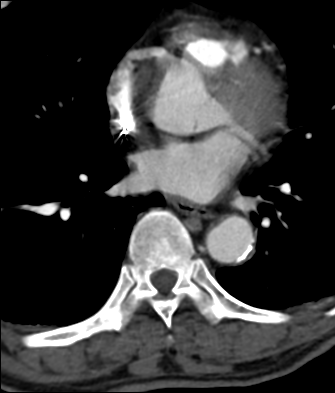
Axial CT angiogram image of the chest.
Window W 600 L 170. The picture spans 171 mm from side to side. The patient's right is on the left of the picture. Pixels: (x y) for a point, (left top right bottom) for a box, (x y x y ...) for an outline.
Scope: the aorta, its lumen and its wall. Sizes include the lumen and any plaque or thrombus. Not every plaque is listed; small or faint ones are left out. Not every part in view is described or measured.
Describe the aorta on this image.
Descending thoracic aorta: outline (224 216 237 216 244 219 253 233 252 249 248 256 239 262 221 261 215 258 207 247 208 235 212 227)
- finding: no aneurysm, dissection or stenosis
- size: 25 x 24 mm
- wall calcification: (244 255), on the left posterior side